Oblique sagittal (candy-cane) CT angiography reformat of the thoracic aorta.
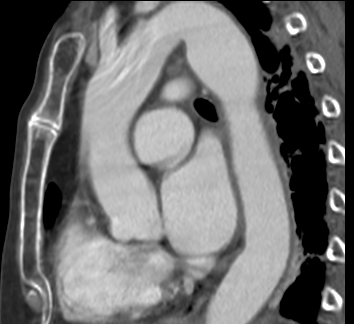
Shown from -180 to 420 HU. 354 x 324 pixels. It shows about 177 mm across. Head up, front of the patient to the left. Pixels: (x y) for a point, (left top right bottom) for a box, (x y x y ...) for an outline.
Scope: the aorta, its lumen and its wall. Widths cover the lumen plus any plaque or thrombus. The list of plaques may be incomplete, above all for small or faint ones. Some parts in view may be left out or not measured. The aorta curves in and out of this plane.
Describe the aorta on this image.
Aorta from the ascending part to the descending thoracic part outline (175 1 203 1 238 23 257 65 256 107 284 194 289 240 283 271 246 323 205 323 211 298 245 248 246 223 223 105 188 64 185 49 171 50 133 113 126 132 131 155 93 166 81 155 85 91 100 61 141 20): not aneurysmal, dissected or narrowed, greatest width here about 30 mm. Non-calcified plaque or thrombus: (257 99), about 50 HU.